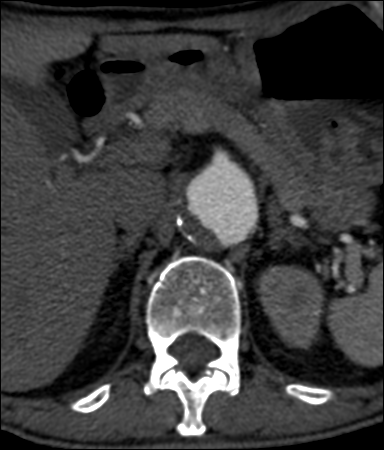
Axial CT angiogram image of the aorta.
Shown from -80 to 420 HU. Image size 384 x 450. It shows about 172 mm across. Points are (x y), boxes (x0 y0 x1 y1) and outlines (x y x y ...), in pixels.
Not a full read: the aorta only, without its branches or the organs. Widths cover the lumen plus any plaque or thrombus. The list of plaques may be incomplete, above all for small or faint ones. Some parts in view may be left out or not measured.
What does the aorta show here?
Aorta: outline (216 158 226 158 246 175 254 194 257 216 254 225 241 240 218 248 206 248 192 245 182 236 179 208 189 185)
- finding: aneurysmal
- size: 41 x 33 mm
- lumen: outline (207 168 220 176 226 173 234 174 235 168 239 168 251 183 256 217 254 225 237 242 227 245 222 243 213 230 206 227 189 209 188 187)
- non-calcified plaque or thrombus: (202 234), on the right posterior side, about 40 HU